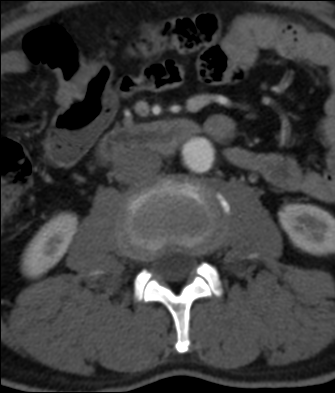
Axial CT angiography image of the abdomen.
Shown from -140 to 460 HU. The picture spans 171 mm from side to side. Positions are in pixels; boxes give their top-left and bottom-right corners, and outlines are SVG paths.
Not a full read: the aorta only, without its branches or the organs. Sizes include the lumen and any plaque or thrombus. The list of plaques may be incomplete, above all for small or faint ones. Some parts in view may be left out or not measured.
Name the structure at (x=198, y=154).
Contrast-filled lumen of the abdominal aorta.
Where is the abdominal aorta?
Outline M195 138L205 139L213 150L210 167L204 171L192 169L186 163L183 154V146Z.
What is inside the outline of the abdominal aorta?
Contrast-filled lumen: near 250 HU.
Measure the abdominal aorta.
18 x 15 mm.
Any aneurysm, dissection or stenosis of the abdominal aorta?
Normal.